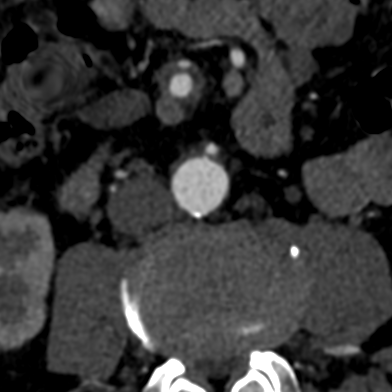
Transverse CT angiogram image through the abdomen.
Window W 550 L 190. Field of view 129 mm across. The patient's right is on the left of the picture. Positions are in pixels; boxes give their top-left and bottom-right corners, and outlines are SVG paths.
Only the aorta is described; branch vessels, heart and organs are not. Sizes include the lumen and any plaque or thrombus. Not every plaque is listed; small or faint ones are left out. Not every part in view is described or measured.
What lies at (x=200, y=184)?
Contrast-filled lumen of the abdominal aorta.
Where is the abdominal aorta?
x1=173 y1=156 x2=227 y2=214.
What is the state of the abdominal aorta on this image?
Not aneurysmal, dissected or narrowed.
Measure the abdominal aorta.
About 19 mm across.
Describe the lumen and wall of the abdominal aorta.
Contrast-filled lumen: about 290 HU. Calcified plaque: (x=197, y=214), on the posterior side.